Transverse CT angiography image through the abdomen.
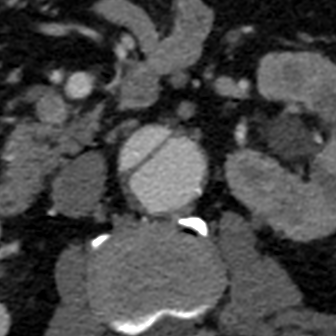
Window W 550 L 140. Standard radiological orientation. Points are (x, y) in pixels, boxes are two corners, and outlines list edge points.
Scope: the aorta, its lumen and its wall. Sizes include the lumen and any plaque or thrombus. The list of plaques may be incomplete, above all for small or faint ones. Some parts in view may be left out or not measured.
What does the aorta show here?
Abdominal aorta (119, 125)-(205, 215): dissection, with two lumens. True lumen: outline (147, 125) (166, 127) (170, 130) (170, 140) (162, 148) (158, 147) (154, 156) (149, 154) (141, 163) (121, 171) (119, 155) (124, 143), along the right anterior wall, near 210 HU. False lumen: outline (179, 136) (193, 141) (205, 162) (196, 196) (182, 208) (149, 213) (131, 190) (131, 177), along the left posterior wall, about 210 HU.